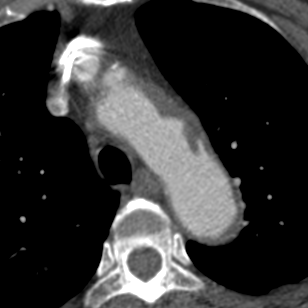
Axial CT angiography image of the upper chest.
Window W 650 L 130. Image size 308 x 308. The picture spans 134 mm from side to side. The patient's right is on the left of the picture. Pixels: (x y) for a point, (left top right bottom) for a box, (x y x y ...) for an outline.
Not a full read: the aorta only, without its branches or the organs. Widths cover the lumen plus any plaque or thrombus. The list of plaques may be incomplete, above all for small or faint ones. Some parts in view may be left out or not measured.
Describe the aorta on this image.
Aortic arch outline (113 69 123 69 130 75 146 81 154 90 164 93 198 127 206 143 207 152 227 179 235 206 232 220 218 235 193 234 176 214 164 180 150 168 127 140 108 129 98 119 98 103 104 88 104 77): no aneurysm, dissection or stenosis, cut lengthwise, about 27 mm wide. Non-calcified plaque or thrombus: (166 106), near 50 HU.